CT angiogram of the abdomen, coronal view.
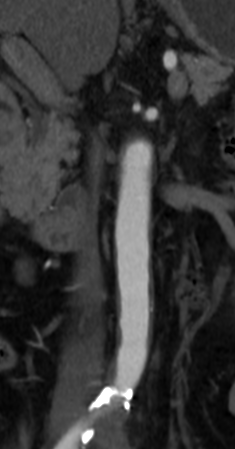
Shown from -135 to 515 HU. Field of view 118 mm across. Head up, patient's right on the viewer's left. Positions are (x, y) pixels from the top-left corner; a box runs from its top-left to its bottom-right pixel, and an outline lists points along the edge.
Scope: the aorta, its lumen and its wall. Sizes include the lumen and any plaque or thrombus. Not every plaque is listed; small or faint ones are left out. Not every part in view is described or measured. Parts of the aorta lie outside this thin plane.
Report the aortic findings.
Abdominal aorta: outline (136, 144) (145, 144) (149, 152) (145, 172) (146, 285) (152, 297) (146, 308) (146, 315) (150, 317) (149, 336) (145, 337) (144, 360) (132, 386) (131, 399) (127, 403) (93, 406) (94, 399) (110, 385) (113, 359) (119, 356) (119, 337) (123, 336) (117, 224) (127, 152)
- finding: no aneurysm, dissection or stenosis
- size: cut off-center by this plane
- non-calcified plaque or thrombus: (114, 374)
- calcified plaque: (103, 398); (129, 394)